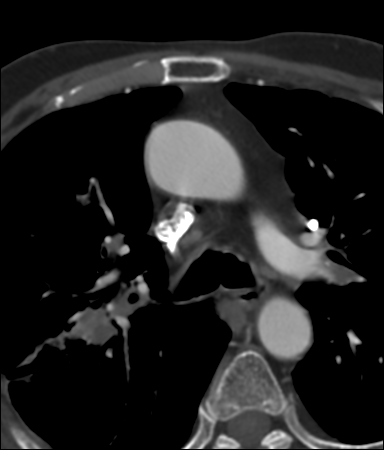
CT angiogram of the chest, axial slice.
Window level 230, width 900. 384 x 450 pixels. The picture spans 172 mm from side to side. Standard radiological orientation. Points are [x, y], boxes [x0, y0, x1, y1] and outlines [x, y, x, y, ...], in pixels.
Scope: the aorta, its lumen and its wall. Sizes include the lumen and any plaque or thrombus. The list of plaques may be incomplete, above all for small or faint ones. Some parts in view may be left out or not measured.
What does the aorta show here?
Ascending aorta outline [179, 120, 209, 126, 230, 144, 242, 170, 242, 185, 234, 197, 182, 197, 162, 188, 153, 180, 146, 161, 146, 145, 150, 134, 156, 126]: single lumen, without dissection or stenosis; this cut does not show the true width, short axis about 33 mm (oblique cut). Contrast-filled lumen: near 350 HU.
Descending aorta outline [273, 299, 287, 300, 301, 308, 308, 321, 308, 344, 294, 356, 278, 356, 272, 353, 260, 337, 258, 321, 261, 312]: single lumen, without aneurysm or stenosis, 27 x 22 mm. Contrast-filled lumen: about 330 HU.